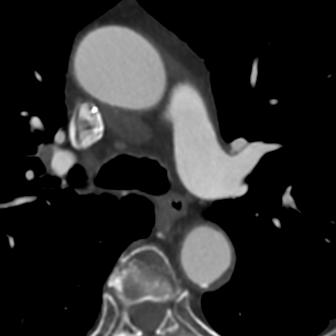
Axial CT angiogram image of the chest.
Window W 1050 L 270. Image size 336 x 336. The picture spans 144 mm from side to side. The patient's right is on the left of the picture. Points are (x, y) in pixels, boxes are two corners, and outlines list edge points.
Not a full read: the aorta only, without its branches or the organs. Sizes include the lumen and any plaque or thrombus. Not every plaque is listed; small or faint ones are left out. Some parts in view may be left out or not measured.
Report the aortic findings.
Ascending aorta outline (103, 27) (131, 30) (147, 41) (156, 52) (163, 70) (163, 88) (152, 104) (140, 108) (112, 104) (95, 97) (79, 81) (75, 67) (79, 46) (89, 33): no dissection or stenosis seen; the true width is hard to judge on this cut, about 32 mm wide, cut at a slant. Contrast-filled lumen: near 430 HU.
Descending aorta outline (201, 227) (217, 232) (232, 253) (230, 272) (211, 288) (193, 284) (183, 269) (184, 243) (193, 231): not aneurysmal, dissected or narrowed, 26 x 21 mm. Non-calcified plaque or thrombus: (219, 280), on the left posterior side.